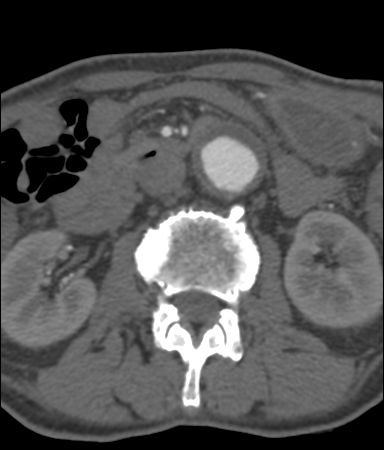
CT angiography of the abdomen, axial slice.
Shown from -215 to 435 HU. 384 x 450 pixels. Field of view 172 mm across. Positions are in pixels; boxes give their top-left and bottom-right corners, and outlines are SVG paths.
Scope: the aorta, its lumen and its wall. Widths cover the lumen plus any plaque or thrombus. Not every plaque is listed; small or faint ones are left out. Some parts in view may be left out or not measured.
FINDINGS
Abdominal aorta x1=194 y1=126 x2=264 y2=195: aneurysmal dilatation, measuring 32 by 31 mm. Patent lumen: outline M220 137L236 141L255 157L257 170L241 189L219 188L204 170L201 152L208 143Z. Non-calcified wall material: (x=216, y=133).
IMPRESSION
Aneurysm of the abdominal aorta. Non-calcified plaque or thrombus.